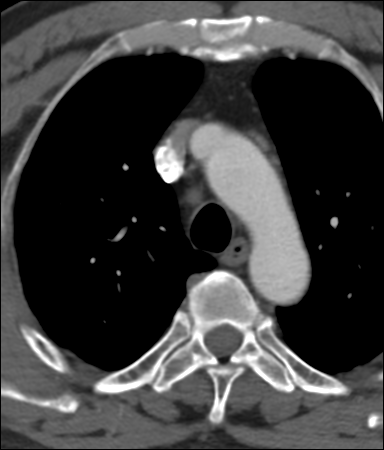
Transverse CT angiography image through the upper chest.
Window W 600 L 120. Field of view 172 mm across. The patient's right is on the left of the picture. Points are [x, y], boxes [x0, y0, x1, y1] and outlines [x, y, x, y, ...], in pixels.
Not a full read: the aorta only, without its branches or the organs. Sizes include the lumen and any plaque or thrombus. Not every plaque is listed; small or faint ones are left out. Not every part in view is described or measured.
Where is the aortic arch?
Outline [211, 128, 218, 128, 225, 135, 233, 135, 248, 141, 261, 154, 278, 182, 306, 262, 303, 286, 293, 297, 284, 300, 272, 299, 254, 281, 252, 255, 257, 244, 255, 231, 251, 224, 218, 194, 210, 180, 207, 159, 194, 152, 194, 145].
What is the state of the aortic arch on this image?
Not aneurysmal, dissected or narrowed.
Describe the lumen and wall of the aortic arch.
Lumen: near 240 HU.
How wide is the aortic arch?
Cut lengthwise, about 26 mm wide.